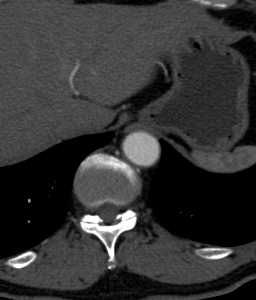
CT angiogram of the chest, axial slice.
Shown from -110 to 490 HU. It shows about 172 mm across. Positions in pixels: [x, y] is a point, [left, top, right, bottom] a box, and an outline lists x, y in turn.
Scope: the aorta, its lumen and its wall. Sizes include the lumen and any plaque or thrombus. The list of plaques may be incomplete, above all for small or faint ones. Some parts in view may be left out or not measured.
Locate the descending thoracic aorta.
[121, 132, 158, 166].
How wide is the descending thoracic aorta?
About 25 mm across.
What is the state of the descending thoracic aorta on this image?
Not aneurysmal, dissected or narrowed.
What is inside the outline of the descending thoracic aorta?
Lumen: near 280 HU.